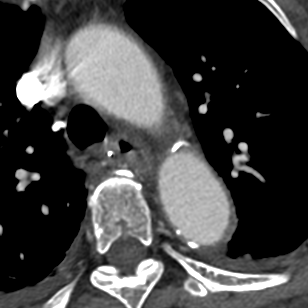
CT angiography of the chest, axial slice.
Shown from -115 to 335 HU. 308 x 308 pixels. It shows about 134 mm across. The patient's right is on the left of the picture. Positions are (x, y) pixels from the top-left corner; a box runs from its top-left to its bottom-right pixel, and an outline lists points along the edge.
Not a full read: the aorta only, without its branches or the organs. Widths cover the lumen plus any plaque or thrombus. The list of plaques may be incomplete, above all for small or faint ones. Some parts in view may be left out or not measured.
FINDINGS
Ascending aorta (67, 27)-(161, 123): no aneurysm, dissection or stenosis, about 31 mm wide, cut at a slant.
Descending aorta (159, 152)-(228, 248): no aneurysm, dissection or stenosis, about 26 mm wide, cut at a slant. Wall calcification: (178, 232), on the right posterior side; (192, 245), on the posterior side.
Conclusion:
No aneurysm, dissection or stenosis here. Atherosclerosis, with calcified plaque.